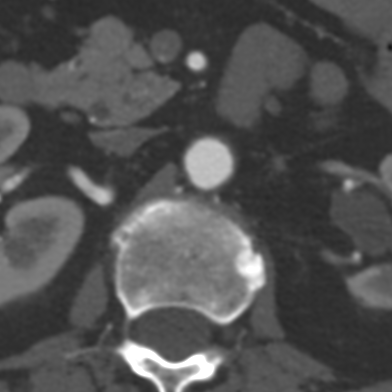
Transverse CT angiogram image through the abdomen.
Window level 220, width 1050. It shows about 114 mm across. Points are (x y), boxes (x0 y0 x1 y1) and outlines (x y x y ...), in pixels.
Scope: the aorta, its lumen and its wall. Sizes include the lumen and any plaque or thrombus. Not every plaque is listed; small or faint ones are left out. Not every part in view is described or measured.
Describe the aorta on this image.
Abdominal aorta: (184 137 234 188)
- finding: no aneurysm, dissection or stenosis
- size: measuring 15 by 15 mm